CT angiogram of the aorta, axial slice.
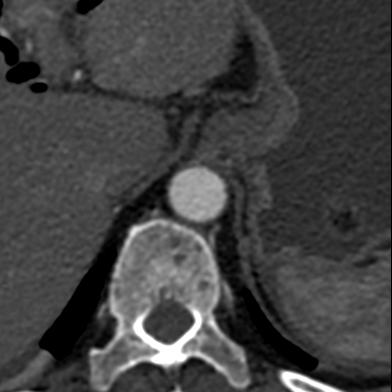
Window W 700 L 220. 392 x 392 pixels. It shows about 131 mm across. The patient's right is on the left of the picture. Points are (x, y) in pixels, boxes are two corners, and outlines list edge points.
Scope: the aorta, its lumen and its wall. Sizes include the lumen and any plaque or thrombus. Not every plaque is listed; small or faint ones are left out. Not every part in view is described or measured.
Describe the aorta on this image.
Aorta (172, 169)-(221, 218): no aneurysm, dissection or stenosis, measuring 18 by 17 mm. Contrast-filled lumen: about 310 HU.